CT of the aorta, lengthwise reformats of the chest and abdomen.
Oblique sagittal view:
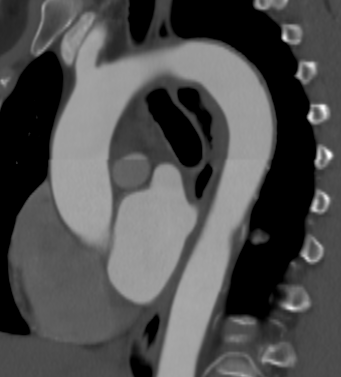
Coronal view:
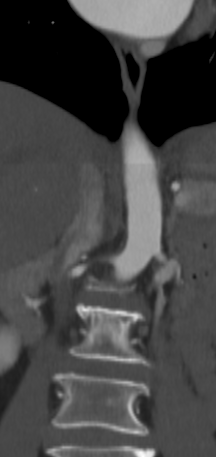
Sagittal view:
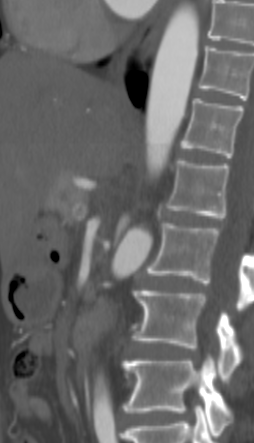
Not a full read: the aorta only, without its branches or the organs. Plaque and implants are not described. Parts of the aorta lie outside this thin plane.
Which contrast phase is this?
Arterial phase. The aortic blood measures about 560 HU.
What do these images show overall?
Aorta of a patient over 70, with age-related change at most.